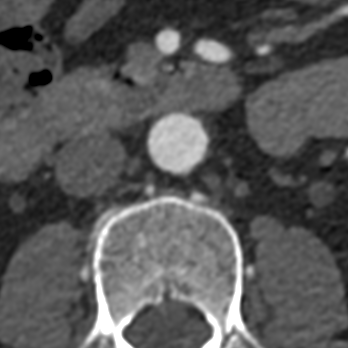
Axial CT angiogram image of the abdomen.
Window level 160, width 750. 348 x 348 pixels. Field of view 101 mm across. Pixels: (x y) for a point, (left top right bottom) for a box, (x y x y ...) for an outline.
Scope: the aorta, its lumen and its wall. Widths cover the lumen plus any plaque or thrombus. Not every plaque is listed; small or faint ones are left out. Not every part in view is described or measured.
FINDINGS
Abdominal aorta (149 114 205 170): not aneurysmal, dissected or narrowed, diameter about 17 mm.
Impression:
No aneurysm, dissection or stenosis here.